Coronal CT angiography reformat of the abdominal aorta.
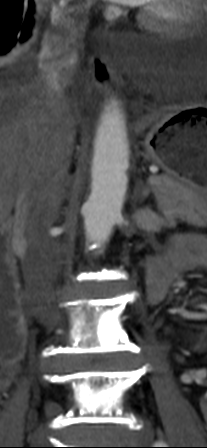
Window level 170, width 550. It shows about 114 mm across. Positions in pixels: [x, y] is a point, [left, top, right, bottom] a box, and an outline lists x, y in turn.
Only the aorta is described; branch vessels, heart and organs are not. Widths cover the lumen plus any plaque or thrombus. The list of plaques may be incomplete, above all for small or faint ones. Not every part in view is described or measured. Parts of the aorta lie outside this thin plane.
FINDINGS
Abdominal aorta [83, 109, 127, 249]: not aneurysmal, dissected or narrowed, only partly in this plane. Wall calcification: [94, 246].
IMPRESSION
No aneurysm, dissection or stenosis here. Atherosclerosis, with calcified plaque.